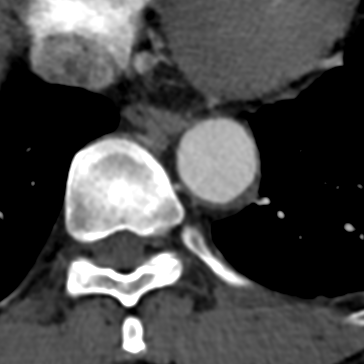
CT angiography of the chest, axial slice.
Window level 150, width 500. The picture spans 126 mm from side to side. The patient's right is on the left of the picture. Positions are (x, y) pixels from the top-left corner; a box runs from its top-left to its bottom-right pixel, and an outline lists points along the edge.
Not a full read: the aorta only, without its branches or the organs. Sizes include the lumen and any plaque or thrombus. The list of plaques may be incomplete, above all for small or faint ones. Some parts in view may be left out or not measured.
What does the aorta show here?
Descending thoracic aorta: outline (208, 120) (230, 120) (238, 124) (259, 155) (263, 168) (259, 190) (241, 208) (228, 211) (207, 208) (193, 196) (179, 173) (181, 139) (197, 124)
- finding: mildly dilated
- size: 33 x 28 mm
- non-calcified plaque or thrombus: outline (257, 166) (263, 168) (261, 184) (247, 204) (228, 211) (213, 210) (204, 205) (205, 201) (226, 203) (236, 197) (252, 181), along the left posterior wall